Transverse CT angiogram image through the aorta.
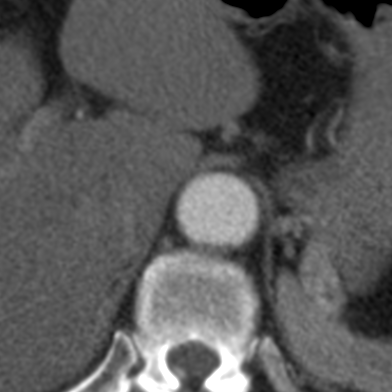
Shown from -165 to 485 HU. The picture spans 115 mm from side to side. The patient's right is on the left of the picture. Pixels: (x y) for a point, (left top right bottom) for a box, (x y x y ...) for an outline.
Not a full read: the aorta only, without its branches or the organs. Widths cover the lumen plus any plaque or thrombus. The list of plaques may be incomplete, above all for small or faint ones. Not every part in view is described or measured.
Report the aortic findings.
Aorta outline (205 174 229 174 256 198 256 226 242 242 195 242 183 230 179 221 181 193 193 179): not aneurysmal, dissected or narrowed, measuring 24 by 21 mm.